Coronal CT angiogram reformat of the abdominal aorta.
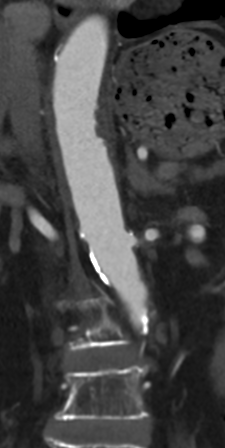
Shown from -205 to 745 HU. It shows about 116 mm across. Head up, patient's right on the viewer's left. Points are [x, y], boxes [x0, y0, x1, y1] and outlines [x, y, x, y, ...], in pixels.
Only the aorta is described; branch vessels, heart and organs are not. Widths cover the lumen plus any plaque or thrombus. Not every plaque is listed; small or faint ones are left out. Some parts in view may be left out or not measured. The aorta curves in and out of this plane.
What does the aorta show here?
Aorta from the diaphragm to the abdominal part outline [92, 16, 105, 21, 107, 31, 96, 104, 107, 106, 114, 145, 106, 151, 123, 227, 134, 235, 131, 249, 144, 300, 156, 312, 149, 332, 120, 314, 121, 296, 94, 270, 90, 244, 78, 234, 56, 131, 53, 56]: no dissection or stenosis seen; the true width is hard to judge on this cut, greatest width here about 27 mm. Non-calcified wall material: [103, 130]; [125, 311]; [148, 305]. Wall calcification: [82, 235]; [93, 260]; [145, 320].